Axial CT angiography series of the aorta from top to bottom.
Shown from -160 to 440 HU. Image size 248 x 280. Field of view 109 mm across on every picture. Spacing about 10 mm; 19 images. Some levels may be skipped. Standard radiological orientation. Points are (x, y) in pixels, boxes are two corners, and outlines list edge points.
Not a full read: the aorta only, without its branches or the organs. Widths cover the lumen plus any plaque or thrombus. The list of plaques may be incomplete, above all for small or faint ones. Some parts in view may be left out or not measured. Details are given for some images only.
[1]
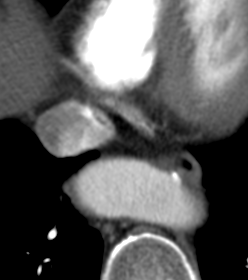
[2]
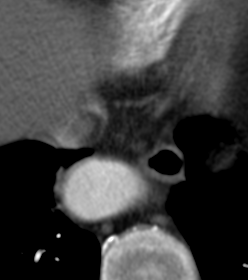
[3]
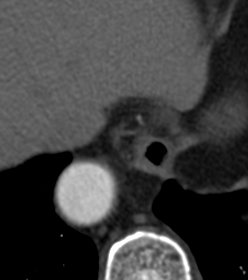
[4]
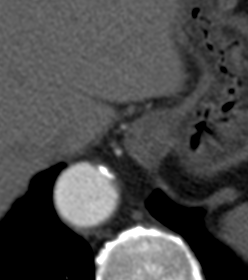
Image 3. Aorta outline (75, 164) (98, 165) (111, 178) (111, 205) (95, 221) (78, 222) (71, 219) (58, 202) (58, 183) (63, 173): not aneurysmal, dissected or narrowed, about 25 mm across.
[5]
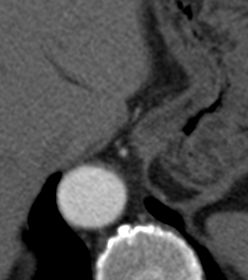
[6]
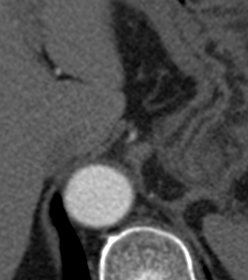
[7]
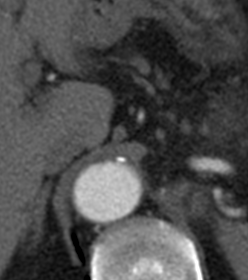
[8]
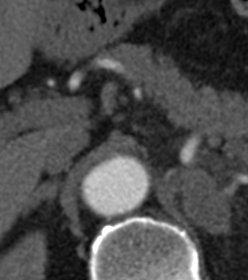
Image 8. Aorta outline (113, 153) (120, 153) (140, 164) (146, 172) (147, 187) (144, 196) (129, 210) (104, 214) (87, 202) (84, 196) (84, 179): mildly dilated, measuring 29 by 24 mm.
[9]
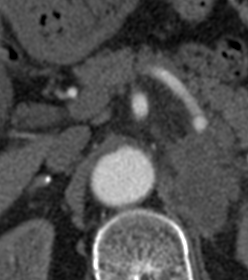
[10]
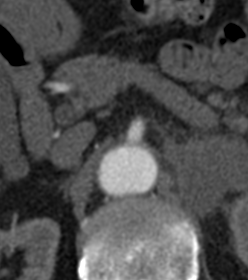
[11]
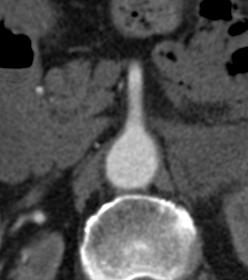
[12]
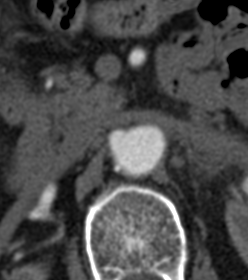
Image 9. Aorta outline (123, 147) (141, 151) (149, 159) (153, 168) (152, 185) (135, 201) (108, 204) (93, 189) (93, 170) (104, 156): wider than usual, 28 x 24 mm.
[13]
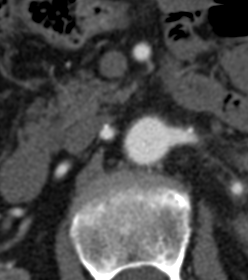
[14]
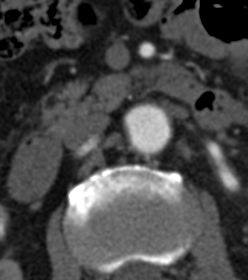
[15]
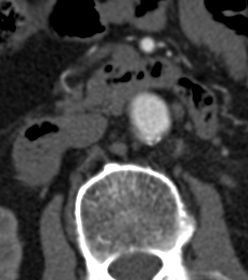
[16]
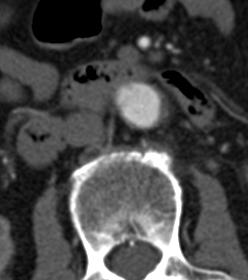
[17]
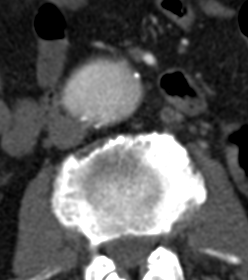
Image 17. Abdominal aorta outline (97, 61) (120, 63) (138, 75) (140, 86) (140, 92) (132, 108) (128, 112) (120, 112) (104, 125) (99, 125) (94, 120) (83, 121) (65, 103) (69, 80) (80, 69): aneurysm, measuring 34 by 26 mm. Wall calcification: (136, 75), on the left anterior side.
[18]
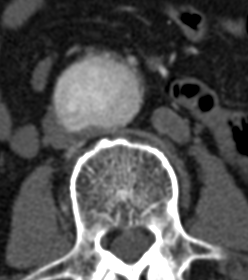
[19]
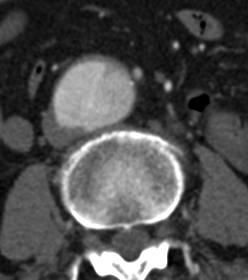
Image 19. Abdominal aorta outline (85, 61) (102, 61) (121, 69) (132, 81) (132, 99) (128, 110) (117, 120) (86, 134) (77, 134) (57, 120) (54, 94) (66, 72) (72, 66): aneurysmal, measuring 36 by 30 mm. Non-calcified plaque or thrombus: (80, 130), on the posterior side.
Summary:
Aneurysm of the abdominal aorta, seen from images 17 to 19, widest on image 18 (short axis about 34 mm). Mild dilatation of the aorta, seen from images 8 to 9. Calcified plaque and non-calcified plaque or thrombus.